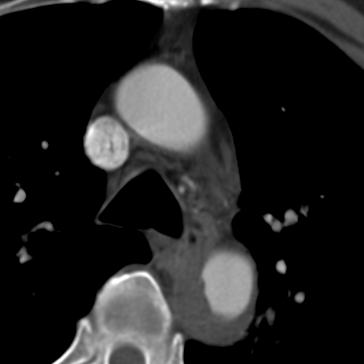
Transverse CT angiogram image through the chest.
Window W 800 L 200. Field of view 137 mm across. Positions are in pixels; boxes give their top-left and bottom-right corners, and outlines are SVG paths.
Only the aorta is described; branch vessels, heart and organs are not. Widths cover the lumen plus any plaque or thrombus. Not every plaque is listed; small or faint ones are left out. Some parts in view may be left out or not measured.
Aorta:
Ascending aorta x1=118 y1=65 x2=204 y2=148: single lumen, without aneurysm or stenosis, short axis about 27 mm (oblique cut).
Descending aorta x1=171 y1=244 x2=256 y2=343: non-enhancing thickening of the wall that narrows the lumen, short axis about 31 mm (oblique cut). Lumen: outline M220 253L238 255L251 269V291L247 304L233 316L213 311L205 294L202 277L205 264Z, on the left anterior side, 40% of the cross-section, near 310 HU. Wall thickening: (x=191, y=308), around most of the circumference, near 40 HU.
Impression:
Non-enhancing wall thickening of the descending aorta.